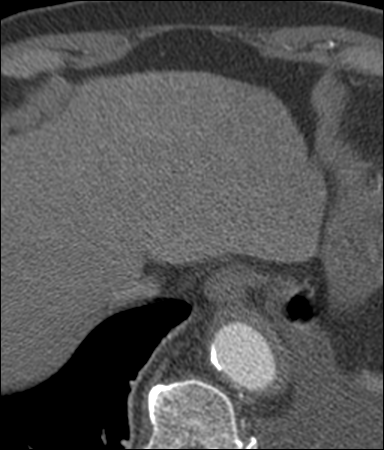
Axial CT angiogram image of the chest.
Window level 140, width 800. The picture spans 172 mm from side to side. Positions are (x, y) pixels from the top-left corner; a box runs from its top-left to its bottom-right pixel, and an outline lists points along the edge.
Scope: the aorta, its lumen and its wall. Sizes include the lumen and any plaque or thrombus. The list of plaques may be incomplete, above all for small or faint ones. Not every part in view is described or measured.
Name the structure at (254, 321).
False lumen of the descending aorta.
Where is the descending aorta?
(201, 309)-(287, 392).
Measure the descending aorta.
About 31 mm wide, cut at a slant.
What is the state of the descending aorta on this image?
Dissected, with a true and a false lumen.
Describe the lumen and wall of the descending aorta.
True lumen: (244, 355). False lumen: outline (227, 309) (245, 309) (256, 314) (281, 342) (287, 356) (287, 374) (275, 389) (269, 392) (262, 391) (275, 378) (275, 359) (269, 344) (251, 326) (240, 321) (224, 324) (215, 333) (213, 341) (209, 341) (213, 321), on the left anterior side, near 60 HU. Calcified plaque: (215, 362), on the right side.